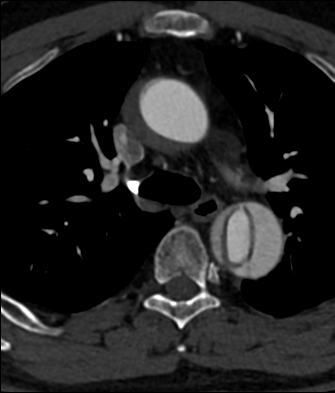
CT angiogram of the chest, axial slice.
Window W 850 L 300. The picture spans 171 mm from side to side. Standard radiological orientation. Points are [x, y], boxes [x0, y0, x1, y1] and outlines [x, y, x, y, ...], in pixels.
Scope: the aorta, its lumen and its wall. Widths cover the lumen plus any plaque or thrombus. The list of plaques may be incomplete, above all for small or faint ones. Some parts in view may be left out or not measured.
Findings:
Descending thoracic aorta [212, 202, 283, 277]: dissection, diameter about 37 mm. True lumen: outline [233, 214, 239, 217, 240, 228, 242, 217, 248, 216, 251, 231, 248, 253, 243, 258, 241, 257, 239, 262, 234, 262, 227, 255, 227, 225], on the right side. False lumen: [217, 230], along the right anterior wall; [267, 241], along the left wall.
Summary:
Dissection of the descending thoracic aorta.